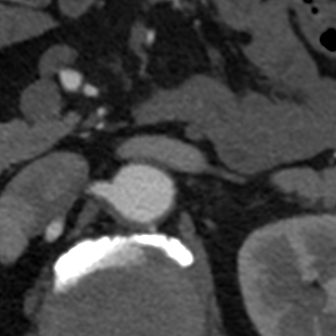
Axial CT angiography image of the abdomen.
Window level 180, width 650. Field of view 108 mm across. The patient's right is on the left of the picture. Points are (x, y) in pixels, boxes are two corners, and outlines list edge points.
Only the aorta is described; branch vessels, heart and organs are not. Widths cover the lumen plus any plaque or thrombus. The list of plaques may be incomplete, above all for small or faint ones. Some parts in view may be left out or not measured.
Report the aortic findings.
Abdominal aorta (112, 166)-(171, 219): single lumen, without aneurysm or stenosis, 19 x 17 mm.